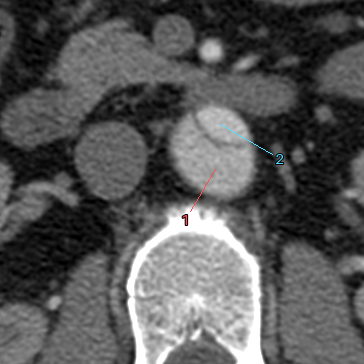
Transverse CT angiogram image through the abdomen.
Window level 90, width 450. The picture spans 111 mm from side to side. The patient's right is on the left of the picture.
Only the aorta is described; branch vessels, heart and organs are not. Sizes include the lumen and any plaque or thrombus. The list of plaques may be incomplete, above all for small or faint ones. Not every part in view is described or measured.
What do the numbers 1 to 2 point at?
1. False lumen of the abdominal aorta.
2. True lumen of the abdominal aorta.
Dissection of the abdominal aorta.